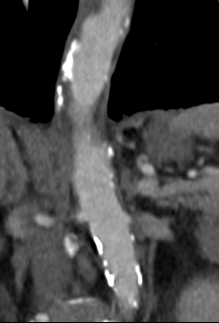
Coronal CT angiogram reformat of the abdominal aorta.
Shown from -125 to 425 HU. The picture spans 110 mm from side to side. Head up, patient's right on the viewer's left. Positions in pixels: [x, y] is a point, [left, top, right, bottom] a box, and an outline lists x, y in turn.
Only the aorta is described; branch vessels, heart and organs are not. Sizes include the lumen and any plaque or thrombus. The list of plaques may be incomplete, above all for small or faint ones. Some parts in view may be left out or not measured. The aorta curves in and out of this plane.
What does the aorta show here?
[{"segment": "aorta from the descending thoracic part to the abdominal part", "location": "outline [103, 0, 132, 0, 101, 101, 101, 134, 113, 150, 108, 162, 117, 202, 133, 233, 141, 273, 135, 307, 118, 304, 90, 223, 74, 215, 78, 201, 55, 109, 66, 38, 102, 12]", "finding": "no dissection or stenosis seen; the true width is hard to judge on this cut", "size": "up to about 25 mm wide on this picture", "lumen": "outline [105, 0, 125, 0, 124, 5, 127, 9, 121, 16, 120, 27, 116, 29, 119, 35, 110, 57, 109, 70, 104, 76, 105, 82, 80, 123, 74, 110, 75, 101, 71, 90, 74, 56, 82, 49, 83, 24, 90, 16, 102, 12]; outline [81, 130, 109, 157, 107, 184, 113, 187, 133, 239, 131, 270, 136, 274, 136, 292, 128, 293, 127, 307, 115, 292, 119, 276, 102, 255, 105, 246, 92, 231, 89, 216, 81, 212, 74, 175]", "non-calcified plaque or thrombus": "outline [60, 75, 71, 83, 73, 110, 80, 124, 104, 83, 109, 86, 101, 101, 104, 127, 96, 134, 105, 137, 102, 146, 97, 147, 90, 133, 81, 129, 71, 173, 70, 161, 65, 160, 66, 142, 58, 127, 58, 112, 64, 105]; [72, 182]; [78, 34]", "calcified plaque": "[59, 89]; [65, 67]; [99, 246]; [110, 151]; [110, 278]; [140, 280]"}]